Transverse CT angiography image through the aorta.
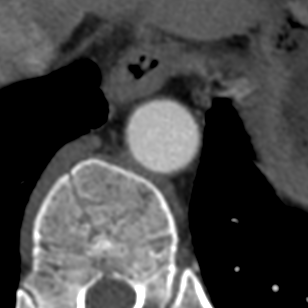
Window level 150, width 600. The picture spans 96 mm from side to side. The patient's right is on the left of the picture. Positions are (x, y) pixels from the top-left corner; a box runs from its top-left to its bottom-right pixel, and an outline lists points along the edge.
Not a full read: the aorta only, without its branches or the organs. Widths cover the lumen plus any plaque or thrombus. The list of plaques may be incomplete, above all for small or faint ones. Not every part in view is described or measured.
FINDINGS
Aorta (127, 102)-(198, 172): normal, diameter about 22 mm.
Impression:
Normal aorta here.